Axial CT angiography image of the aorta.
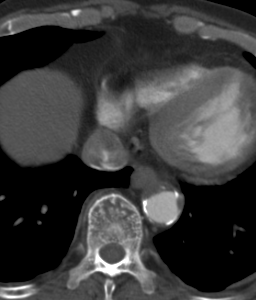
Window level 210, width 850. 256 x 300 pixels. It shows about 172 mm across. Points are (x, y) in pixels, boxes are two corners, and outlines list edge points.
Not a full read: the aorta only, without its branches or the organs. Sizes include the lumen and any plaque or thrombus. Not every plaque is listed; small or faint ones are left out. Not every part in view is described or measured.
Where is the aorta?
Outline (159, 183) (170, 185) (181, 196) (179, 214) (171, 224) (152, 222) (142, 209) (141, 201) (143, 194) (149, 187).
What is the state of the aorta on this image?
No aneurysm, dissection or stenosis.
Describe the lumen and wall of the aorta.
Patent lumen: outline (164, 189) (166, 191) (171, 191) (174, 198) (179, 194) (181, 198) (176, 201) (179, 209) (175, 209) (173, 211) (174, 215) (161, 223) (157, 222) (156, 218) (153, 217) (148, 205) (150, 200) (149, 197). Non-calcified wall material: (155, 189), on the anterior side. Wall calcification: (145, 203), along the right wall; (170, 221), on the left posterior side; (176, 194), along the left anterior wall.
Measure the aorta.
About 28 mm across.